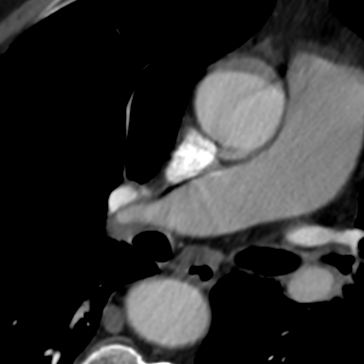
Transverse CT angiography image through the chest.
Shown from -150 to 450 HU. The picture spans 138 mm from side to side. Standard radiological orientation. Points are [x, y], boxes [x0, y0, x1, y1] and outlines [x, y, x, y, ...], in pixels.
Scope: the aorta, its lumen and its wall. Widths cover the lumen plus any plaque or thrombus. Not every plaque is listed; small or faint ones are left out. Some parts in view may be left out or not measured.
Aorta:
Ascending aorta [195, 67, 285, 151]: not aneurysmal, dissected or narrowed, diameter about 33 mm.
Descending thoracic aorta [126, 278, 207, 346]: no aneurysm, dissection or stenosis, about 26 mm wide, cut at a slant.
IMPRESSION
No aneurysm, dissection or stenosis here.